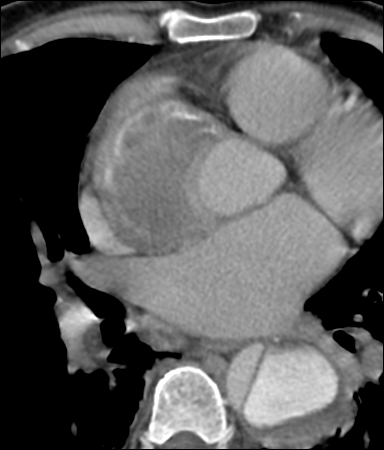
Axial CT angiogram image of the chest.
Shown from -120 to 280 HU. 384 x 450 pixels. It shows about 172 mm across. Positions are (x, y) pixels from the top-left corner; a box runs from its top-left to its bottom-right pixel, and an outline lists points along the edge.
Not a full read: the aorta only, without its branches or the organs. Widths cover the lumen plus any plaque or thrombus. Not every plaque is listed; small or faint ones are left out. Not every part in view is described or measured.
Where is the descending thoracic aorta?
(225, 344)-(339, 440).
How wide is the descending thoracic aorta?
52 x 43 mm.
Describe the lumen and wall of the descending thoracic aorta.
True lumen: outline (252, 344) (262, 344) (263, 348) (252, 374) (251, 386) (243, 398) (242, 407) (238, 409) (227, 401) (227, 371) (233, 358) (243, 348), on the right side. False lumen: (294, 382), near 200 HU. Non-calcified wall material: outline (335, 399) (338, 399) (335, 413) (315, 431) (281, 440) (263, 437) (254, 431) (254, 428) (262, 425) (272, 426) (290, 417) (315, 413), on the left posterior side.
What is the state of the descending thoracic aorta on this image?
Dissected and aneurysmal.